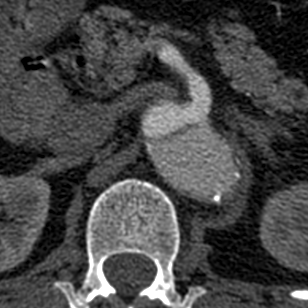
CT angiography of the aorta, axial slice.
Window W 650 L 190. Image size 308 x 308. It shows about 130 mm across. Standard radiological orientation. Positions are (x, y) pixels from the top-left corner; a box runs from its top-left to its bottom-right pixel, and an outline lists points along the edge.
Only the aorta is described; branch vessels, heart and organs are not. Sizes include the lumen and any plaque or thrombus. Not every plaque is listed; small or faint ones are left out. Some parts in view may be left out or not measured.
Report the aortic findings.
Aorta (138, 82)-(244, 207): dissection, about 37 mm wide, cut at a slant. True lumen: outline (193, 82) (203, 82) (209, 88) (206, 124) (186, 123) (183, 129) (159, 131) (161, 135) (154, 139) (145, 135) (141, 128) (149, 107) (159, 106) (159, 100) (176, 105) (189, 103) (189, 86), on the anterior side. False lumen: outline (205, 125) (228, 145) (236, 171) (231, 176) (235, 180) (230, 191) (219, 193) (212, 189) (205, 197) (193, 188) (173, 186) (172, 178) (162, 175) (162, 168) (147, 150) (155, 139) (169, 142) (172, 136), on the posterior side, near 190 HU. Non-calcified plaque or thrombus: (143, 138), on the right side; outline (165, 181) (169, 181) (175, 189) (178, 187) (190, 190) (194, 195) (209, 198) (215, 203) (211, 207) (192, 205) (173, 194) (165, 186), on the posterior side; outline (235, 181) (242, 181) (239, 191) (232, 199) (221, 203) (222, 192) (232, 192) (230, 187), on the left posterior side. Calcified plaque: (216, 198), on the left posterior side.